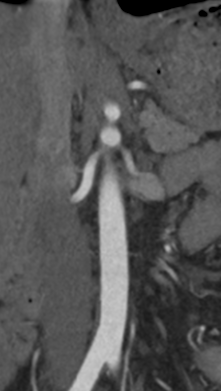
Coronal CT angiography reformat of the abdominal aorta.
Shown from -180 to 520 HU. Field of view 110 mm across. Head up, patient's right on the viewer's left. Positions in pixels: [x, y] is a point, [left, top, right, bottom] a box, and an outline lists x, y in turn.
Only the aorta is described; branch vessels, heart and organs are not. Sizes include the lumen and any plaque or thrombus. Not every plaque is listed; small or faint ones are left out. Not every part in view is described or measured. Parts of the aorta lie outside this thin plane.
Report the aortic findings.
Abdominal aorta: outline [105, 176, 113, 176, 116, 181, 123, 208, 125, 257, 127, 259, 125, 317, 117, 362, 85, 362, 101, 320, 100, 197]
- finding: single lumen, without aneurysm or stenosis
- size: up to about 14 mm wide on this picture